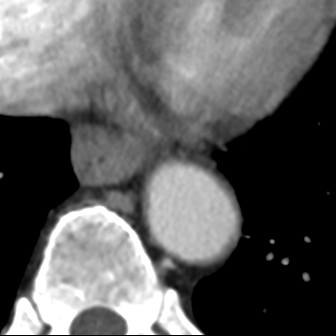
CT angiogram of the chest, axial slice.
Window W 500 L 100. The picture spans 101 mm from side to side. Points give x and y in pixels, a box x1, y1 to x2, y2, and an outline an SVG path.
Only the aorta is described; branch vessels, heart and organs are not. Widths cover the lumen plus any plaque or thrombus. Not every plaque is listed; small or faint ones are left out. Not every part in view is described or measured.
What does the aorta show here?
[{"segment": "descending aorta", "location": "x1=141 y1=167 x2=239 y2=261", "finding": "no aneurysm, dissection or stenosis", "size": "short axis about 28 mm (oblique cut)", "patent lumen": "outline M171 167H191L204 173L227 198L234 214L232 229L211 255L182 257L165 246L153 230L150 190L159 172Z, near 220 HU", "non-calcified plaque or thrombus": "(x=145, y=211), on the right side; (x=223, y=185), on the left anterior side; (x=231, y=242), on the left posterior side"}]